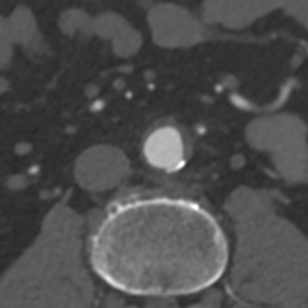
CT angiography of the abdomen, axial slice.
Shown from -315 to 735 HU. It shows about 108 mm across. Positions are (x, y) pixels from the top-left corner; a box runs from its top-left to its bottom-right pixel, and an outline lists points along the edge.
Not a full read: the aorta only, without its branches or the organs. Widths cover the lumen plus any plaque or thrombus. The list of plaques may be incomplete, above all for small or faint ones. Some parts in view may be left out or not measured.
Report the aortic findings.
[{"segment": "abdominal aorta", "location": "outline (157, 120) (176, 120) (192, 136) (192, 155) (175, 172) (156, 170) (141, 155) (141, 136)", "finding": "single lumen, without aneurysm or stenosis", "size": "19 x 18 mm", "lumen": "(164, 144)", "non-calcified wall material": "outline (157, 120) (180, 122) (192, 136) (192, 154) (183, 154) (181, 135) (171, 125) (155, 128) (144, 137) (143, 132), along the left anterior wall, about 30 HU", "calcified plaque": "(181, 164), on the left posterior side"}]